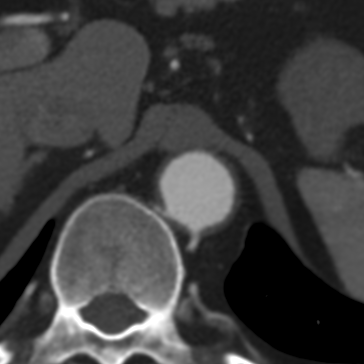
CT angiogram of the aorta, axial slice.
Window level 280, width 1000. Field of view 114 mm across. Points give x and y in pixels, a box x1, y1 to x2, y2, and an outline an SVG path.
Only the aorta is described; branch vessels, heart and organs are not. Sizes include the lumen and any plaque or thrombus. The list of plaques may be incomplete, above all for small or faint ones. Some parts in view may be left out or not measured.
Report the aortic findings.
Aorta x1=160 y1=151 x2=232 y2=231: not aneurysmal, dissected or narrowed, 25 x 23 mm. Patent lumen: about 400 HU.